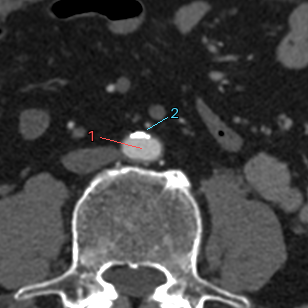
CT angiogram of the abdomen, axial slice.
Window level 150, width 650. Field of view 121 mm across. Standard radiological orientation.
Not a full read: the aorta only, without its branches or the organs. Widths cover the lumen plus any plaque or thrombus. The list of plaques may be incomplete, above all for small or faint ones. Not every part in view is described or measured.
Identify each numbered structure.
1. Contrast-filled lumen of the abdominal aorta.
2. Calcified plaque in the abdominal aorta.
No aneurysm, dissection or stenosis here. Atherosclerosis, with aortic wall calcification.